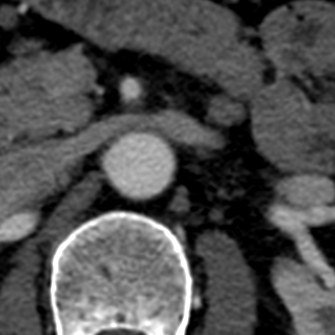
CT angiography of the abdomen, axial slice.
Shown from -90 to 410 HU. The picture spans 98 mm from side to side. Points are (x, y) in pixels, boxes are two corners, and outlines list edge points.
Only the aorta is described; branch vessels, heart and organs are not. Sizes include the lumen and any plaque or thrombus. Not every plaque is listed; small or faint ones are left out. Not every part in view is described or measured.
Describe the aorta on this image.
Abdominal aorta: (107, 135)-(170, 194)
- finding: single lumen, without aneurysm or stenosis
- size: about 18 mm across